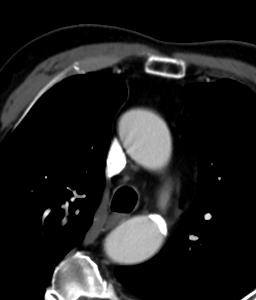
Axial CT angiogram image of the chest.
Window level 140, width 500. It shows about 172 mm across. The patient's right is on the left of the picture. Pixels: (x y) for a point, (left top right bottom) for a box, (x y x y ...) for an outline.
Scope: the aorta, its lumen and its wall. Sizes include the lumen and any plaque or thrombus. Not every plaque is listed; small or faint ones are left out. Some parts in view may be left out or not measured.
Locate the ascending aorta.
(119 109 170 169).
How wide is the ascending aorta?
About 31 mm wide, cut at a slant.
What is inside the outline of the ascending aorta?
Patent lumen: about 240 HU.
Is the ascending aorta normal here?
Single lumen, without aneurysm or stenosis.
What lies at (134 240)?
Patent lumen of the descending aorta.
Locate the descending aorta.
(105 214 166 263).
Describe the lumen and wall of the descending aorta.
Patent lumen: near 250 HU. Wall calcification: (159 220), along the left anterior wall.
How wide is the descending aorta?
Short axis about 30 mm (oblique cut).
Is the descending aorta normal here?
No aneurysm, dissection or stenosis.